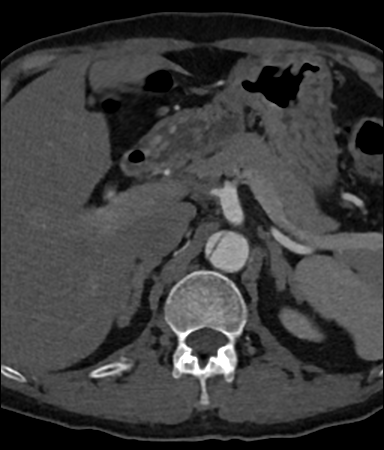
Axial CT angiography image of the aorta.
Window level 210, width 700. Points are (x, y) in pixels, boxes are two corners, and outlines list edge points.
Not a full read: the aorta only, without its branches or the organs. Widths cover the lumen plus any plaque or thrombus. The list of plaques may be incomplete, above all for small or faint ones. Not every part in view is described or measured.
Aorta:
Aorta (206, 231)-(254, 272): dissection. True lumen: outline (221, 231) (224, 233) (207, 256) (206, 238), along the right anterior wall. False lumen: (231, 253), near 290 HU.
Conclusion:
Dissection of the aorta.